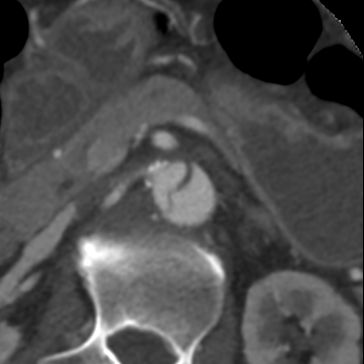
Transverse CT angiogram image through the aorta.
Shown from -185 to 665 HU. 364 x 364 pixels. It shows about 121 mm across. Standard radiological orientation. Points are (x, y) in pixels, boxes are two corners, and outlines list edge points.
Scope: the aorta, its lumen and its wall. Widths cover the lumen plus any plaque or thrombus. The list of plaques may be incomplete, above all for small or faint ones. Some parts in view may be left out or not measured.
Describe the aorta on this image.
Aorta (154, 157)-(213, 224): dissection, 24 x 18 mm. True lumen: outline (165, 162) (182, 163) (185, 174) (169, 191) (165, 206) (160, 207) (154, 196) (154, 185) (158, 177) (156, 167) (162, 167), on the right anterior side, near 340 HU. False lumen: (193, 203), on the left posterior side, near 330 HU.